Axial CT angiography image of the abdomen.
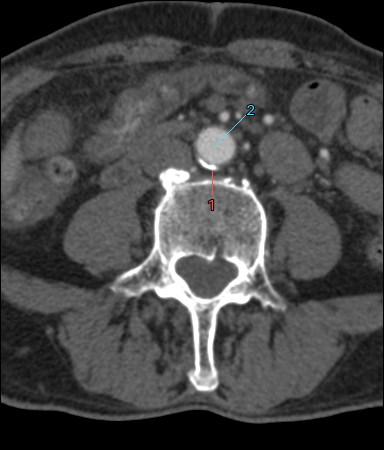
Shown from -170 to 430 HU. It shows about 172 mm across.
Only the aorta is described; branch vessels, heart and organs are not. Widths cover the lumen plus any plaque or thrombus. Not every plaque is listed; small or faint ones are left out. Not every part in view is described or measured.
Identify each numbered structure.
1. Wall calcification in the abdominal aorta.
2. Lumen of the abdominal aorta.
No aneurysm, dissection or stenosis here. Atherosclerosis, with calcified plaque.